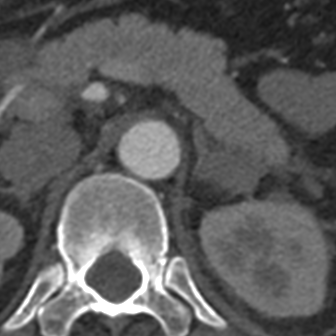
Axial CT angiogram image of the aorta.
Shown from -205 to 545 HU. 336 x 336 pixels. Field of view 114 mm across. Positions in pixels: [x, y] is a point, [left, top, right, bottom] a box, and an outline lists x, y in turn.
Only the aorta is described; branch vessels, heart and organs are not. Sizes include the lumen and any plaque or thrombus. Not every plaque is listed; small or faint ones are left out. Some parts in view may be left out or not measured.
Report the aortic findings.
Aorta [121, 123, 177, 177]: normal, diameter about 19 mm.